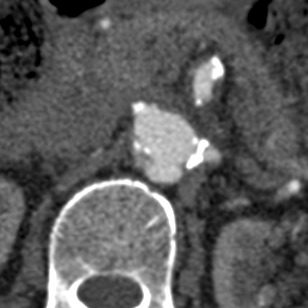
Axial CT angiography image of the abdomen.
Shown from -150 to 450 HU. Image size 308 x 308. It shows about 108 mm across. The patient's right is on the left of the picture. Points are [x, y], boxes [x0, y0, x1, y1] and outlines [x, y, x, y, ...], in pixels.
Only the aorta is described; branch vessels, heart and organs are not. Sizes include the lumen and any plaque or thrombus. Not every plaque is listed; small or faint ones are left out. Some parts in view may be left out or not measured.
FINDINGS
Abdominal aorta [133, 105, 203, 182]: single lumen, without aneurysm or stenosis, short axis about 22 mm (oblique cut). Lumen: outline [148, 110, 178, 115, 192, 129, 189, 143, 193, 145, 193, 151, 180, 164, 180, 176, 172, 182, 153, 180, 145, 169, 145, 161, 150, 159, 152, 149, 143, 144, 141, 136, 134, 130, 135, 117]. Wall calcification: [147, 150], along the right wall; [193, 161], on the left side.
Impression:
No aneurysm, dissection or stenosis here. Calcified plaque.